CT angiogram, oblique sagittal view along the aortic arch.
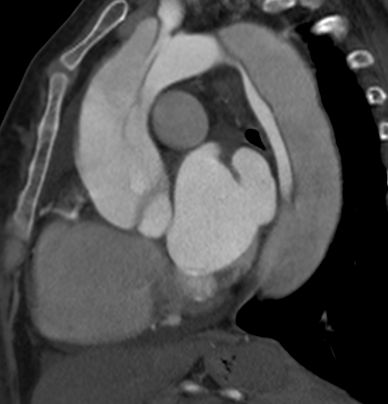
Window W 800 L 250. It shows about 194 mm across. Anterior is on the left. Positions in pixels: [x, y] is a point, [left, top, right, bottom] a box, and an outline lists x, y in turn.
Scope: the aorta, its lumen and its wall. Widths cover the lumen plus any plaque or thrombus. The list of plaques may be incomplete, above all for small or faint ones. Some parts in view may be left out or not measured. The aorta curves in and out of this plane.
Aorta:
Aorta from the ascending part to the descending thoracic part outline [235, 23, 286, 36, 311, 73, 339, 169, 339, 211, 322, 257, 302, 284, 275, 297, 258, 284, 258, 270, 281, 210, 279, 174, 234, 65, 215, 64, 156, 96, 146, 121, 146, 179, 82, 179, 75, 164, 89, 83, 131, 33, 212, 35]: dissected, though this cut is not the best view of it, only partly in this plane. True lumen: outline [222, 28, 228, 29, 225, 60, 168, 84, 156, 96, 146, 121, 146, 178, 132, 179, 131, 164, 119, 149, 126, 147, 121, 136, 134, 129, 143, 96, 138, 89, 146, 81, 143, 66, 151, 64, 151, 31, 209, 33, 221, 45]; outline [242, 73, 254, 86, 256, 90, 254, 94, 264, 100, 260, 104, 266, 106, 283, 135, 282, 139, 286, 140, 290, 148, 291, 166, 282, 168, 294, 171, 293, 184, 289, 192, 282, 192, 280, 189, 276, 158, 268, 136, 246, 97]. False lumen: outline [143, 30, 150, 31, 153, 46, 145, 53, 145, 81, 136, 91, 142, 96, 136, 104, 133, 129, 120, 135, 125, 146, 117, 148, 130, 164, 130, 178, 82, 179, 75, 164, 75, 144, 89, 83, 131, 33]; outline [235, 23, 246, 24, 243, 54, 242, 58, 237, 60, 239, 67, 226, 61, 226, 56, 231, 56, 227, 49, 229, 27]; outline [251, 24, 268, 28, 291, 45, 311, 73, 339, 169, 336, 221, 322, 257, 301, 282, 286, 277, 277, 282, 272, 273, 261, 282, 258, 274, 263, 246, 280, 213, 293, 211, 298, 186, 291, 148, 277, 118, 270, 114, 272, 106, 244, 72].
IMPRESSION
Dissection of the ascending aorta, aortic arch and descending aorta is only partly shown here. On the whole scan this is Stanford type A; other images show the ascending aorta better.